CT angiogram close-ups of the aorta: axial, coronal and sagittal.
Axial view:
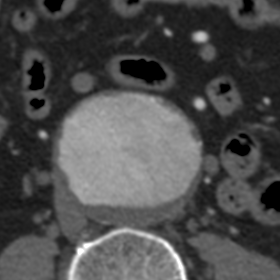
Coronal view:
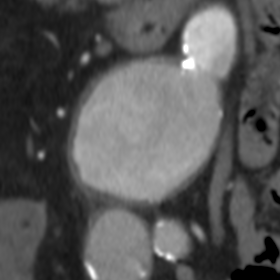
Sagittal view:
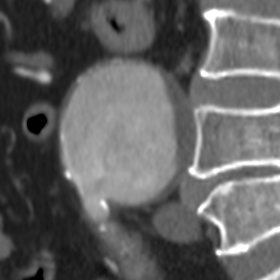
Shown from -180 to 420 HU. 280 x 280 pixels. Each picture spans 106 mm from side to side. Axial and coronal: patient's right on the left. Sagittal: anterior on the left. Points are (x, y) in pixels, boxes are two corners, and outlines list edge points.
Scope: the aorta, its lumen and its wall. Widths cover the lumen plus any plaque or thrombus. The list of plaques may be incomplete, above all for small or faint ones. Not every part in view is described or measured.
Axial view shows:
Abdominal aorta (60, 92)-(199, 224): aneurysmal, measuring 54 by 50 mm. Patent lumen: near 180 HU. Non-calcified plaque or thrombus: (133, 214), on the posterior side.
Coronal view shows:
Abdominal aorta (181, 8)-(239, 77): single lumen, without aneurysm or stenosis, up to about 19 mm wide on this picture. Wall calcification: (185, 48); (189, 60).
Abdominal aorta (73, 54)-(224, 196): aneurysmal dilatation, greatest width here about 50 mm. Non-calcified plaque or thrombus: (123, 65); (187, 182). Wall calcification: (186, 64).
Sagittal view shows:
Abdominal aorta (56, 59)-(195, 197): aneurysmal, up to about 48 mm wide on this picture. Non-calcified plaque or thrombus: (104, 63); (182, 133). Wall calcification: (68, 174).
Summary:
Aneurysm of the abdominal aorta. Calcified plaque and non-calcified plaque or thrombus.